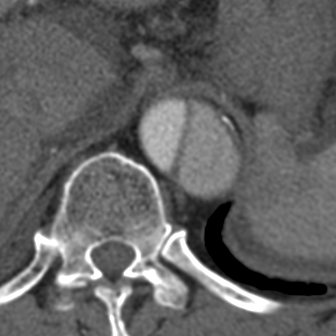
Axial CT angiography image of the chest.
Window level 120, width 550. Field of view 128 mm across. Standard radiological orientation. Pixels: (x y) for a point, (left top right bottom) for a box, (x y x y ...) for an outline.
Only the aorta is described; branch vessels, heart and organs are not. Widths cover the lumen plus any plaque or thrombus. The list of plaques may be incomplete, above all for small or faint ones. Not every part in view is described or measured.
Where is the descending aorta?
(141 98 238 195).
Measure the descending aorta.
Short axis about 30 mm (oblique cut).
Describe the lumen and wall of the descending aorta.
True lumen: (162 129), on the right anterior side, about 220 HU. False lumen: outline (201 105 212 110 214 118 229 135 238 156 235 176 217 194 211 190 209 195 186 190 181 165 185 138), along the left posterior wall, about 140 HU.
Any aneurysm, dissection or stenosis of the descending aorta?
Dissection.